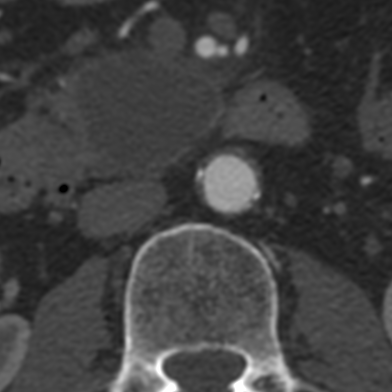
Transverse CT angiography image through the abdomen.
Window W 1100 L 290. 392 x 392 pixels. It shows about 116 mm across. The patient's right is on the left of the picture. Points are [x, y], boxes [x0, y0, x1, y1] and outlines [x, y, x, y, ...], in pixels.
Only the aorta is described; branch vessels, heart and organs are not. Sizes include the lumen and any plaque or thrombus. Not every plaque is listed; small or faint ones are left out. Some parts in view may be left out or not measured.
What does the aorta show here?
Abdominal aorta outline [219, 148, 242, 148, 256, 158, 260, 166, 260, 197, 251, 206, 219, 208, 198, 194, 196, 171]: single lumen, without aneurysm or stenosis, diameter about 19 mm. Lumen: [229, 183]. Non-calcified plaque or thrombus: [202, 192], on the right posterior side; outline [219, 148, 241, 148, 251, 153, 260, 167, 260, 178, 256, 180, 252, 171, 233, 156, 219, 156, 205, 168, 202, 163], along the anterior wall.